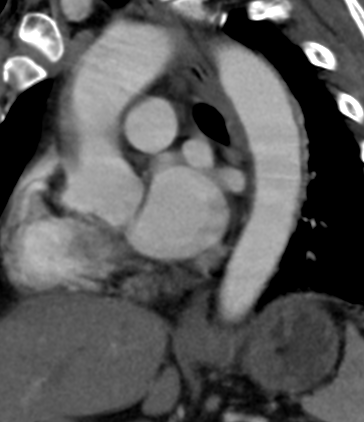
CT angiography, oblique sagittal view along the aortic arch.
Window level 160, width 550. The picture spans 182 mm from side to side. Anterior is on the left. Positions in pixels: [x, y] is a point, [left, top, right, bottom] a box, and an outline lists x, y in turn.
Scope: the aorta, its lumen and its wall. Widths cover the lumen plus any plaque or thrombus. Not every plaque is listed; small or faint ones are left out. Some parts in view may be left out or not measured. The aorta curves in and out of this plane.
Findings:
Aorta from the ascending part to the arch outline [120, 23, 160, 31, 167, 38, 165, 42, 170, 52, 152, 77, 128, 96, 114, 120, 98, 132, 127, 165, 133, 176, 131, 184, 140, 195, 65, 195, 69, 188, 69, 174, 76, 172, 82, 163, 79, 155, 85, 141, 74, 106, 76, 80, 85, 63, 84, 56]: no aneurysm, dissection or stenosis, up to about 31 mm wide on this picture.
Descending thoracic aorta outline [230, 48, 239, 48, 257, 58, 278, 81, 297, 130, 299, 162, 294, 208, 282, 248, 264, 280, 254, 290, 250, 303, 232, 314, 224, 303, 224, 290, 229, 266, 255, 213, 258, 162, 246, 127, 221, 79, 220, 51]: normal, up to about 25 mm wide on this picture.
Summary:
No aneurysm, dissection or stenosis here.